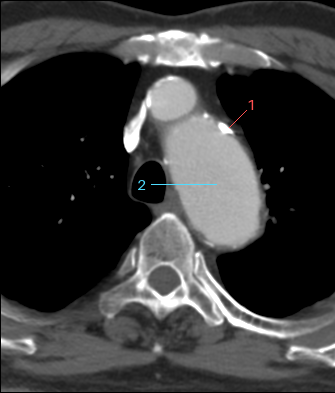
Transverse CT angiogram image through the upper chest.
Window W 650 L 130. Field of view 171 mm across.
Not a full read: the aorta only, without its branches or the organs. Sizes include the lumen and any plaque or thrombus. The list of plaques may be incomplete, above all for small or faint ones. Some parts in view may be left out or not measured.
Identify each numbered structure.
1. Wall calcification in the aortic arch.
2. Lumen of the aortic arch.
Aneurysm in part of the aortic arch. Calcified plaque.